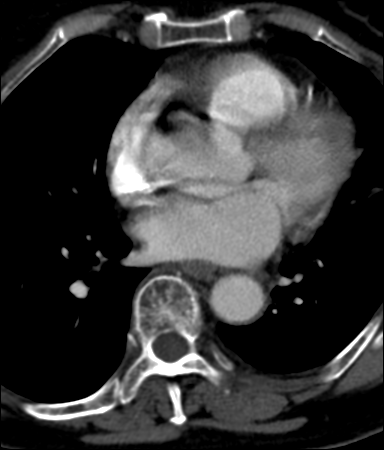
Axial CT angiogram image of the chest.
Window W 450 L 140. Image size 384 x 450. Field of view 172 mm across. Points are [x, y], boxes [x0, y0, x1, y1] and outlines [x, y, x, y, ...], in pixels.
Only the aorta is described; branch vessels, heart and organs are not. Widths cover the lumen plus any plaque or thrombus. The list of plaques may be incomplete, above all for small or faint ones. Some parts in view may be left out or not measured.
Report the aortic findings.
Descending thoracic aorta outline [231, 276, 254, 279, 266, 288, 266, 309, 255, 320, 248, 323, 231, 323, 222, 320, 213, 312, 213, 291, 220, 281]: no aneurysm, dissection or stenosis, 26 x 21 mm. Contrast-filled lumen: outline [231, 276, 245, 276, 260, 290, 261, 305, 253, 315, 242, 320, 228, 320, 213, 305, 213, 291, 216, 286], near 200 HU. Non-calcified wall material: [263, 308], on the left side.